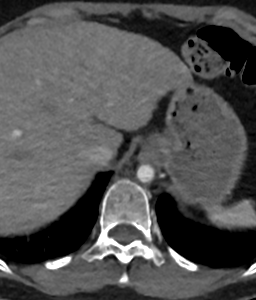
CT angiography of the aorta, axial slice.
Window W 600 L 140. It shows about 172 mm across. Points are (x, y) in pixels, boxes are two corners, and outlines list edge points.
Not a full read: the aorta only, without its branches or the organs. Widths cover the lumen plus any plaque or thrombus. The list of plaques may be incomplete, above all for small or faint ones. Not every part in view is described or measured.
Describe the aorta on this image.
Aorta (138, 165)-(152, 181): single lumen, without aneurysm or stenosis, diameter about 11 mm.